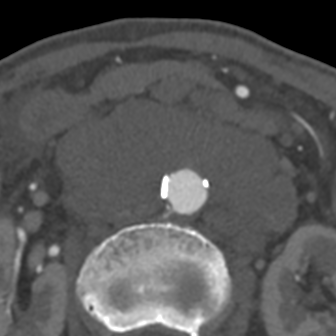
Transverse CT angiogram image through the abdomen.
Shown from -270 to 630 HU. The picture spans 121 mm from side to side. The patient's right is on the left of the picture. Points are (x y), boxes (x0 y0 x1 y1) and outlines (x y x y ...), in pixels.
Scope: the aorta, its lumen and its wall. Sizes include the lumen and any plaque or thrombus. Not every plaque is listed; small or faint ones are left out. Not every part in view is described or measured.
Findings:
Abdominal aorta outline (178 171 192 171 207 182 203 203 191 213 169 209 159 197 161 179): single lumen, without aneurysm or stenosis, 18 x 15 mm. Lumen: outline (178 171 196 173 201 178 201 186 207 191 203 203 191 213 181 213 169 201 169 184), about 390 HU. Calcified plaque: (164 189), on the right side; (205 183), along the left wall.
Impression:
No aneurysm, dissection or stenosis here. Atherosclerosis, with aortic wall calcification.